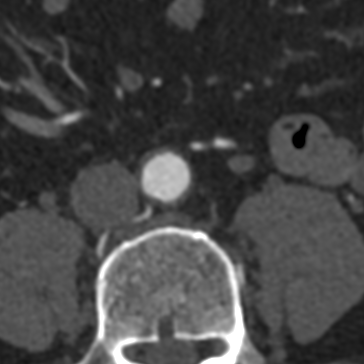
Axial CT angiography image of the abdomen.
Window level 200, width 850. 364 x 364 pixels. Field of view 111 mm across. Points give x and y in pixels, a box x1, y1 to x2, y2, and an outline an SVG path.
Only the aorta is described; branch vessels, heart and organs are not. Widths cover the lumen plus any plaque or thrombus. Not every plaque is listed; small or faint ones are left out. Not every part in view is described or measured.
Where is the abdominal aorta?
x1=142 y1=155 x2=189 y2=200.
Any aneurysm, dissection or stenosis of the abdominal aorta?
No aneurysm, dissection or stenosis.
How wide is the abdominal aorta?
Measuring 15 by 14 mm.
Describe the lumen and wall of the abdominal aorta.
Lumen: about 400 HU.